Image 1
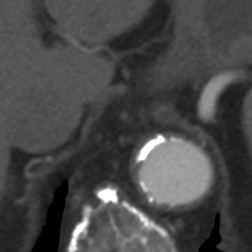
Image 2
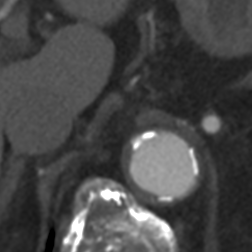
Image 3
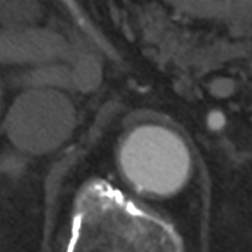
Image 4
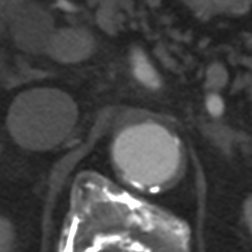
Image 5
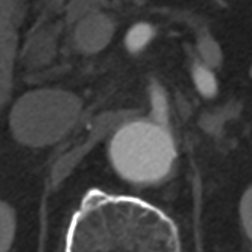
Consecutive axial CT angiogram images running from head to feet.
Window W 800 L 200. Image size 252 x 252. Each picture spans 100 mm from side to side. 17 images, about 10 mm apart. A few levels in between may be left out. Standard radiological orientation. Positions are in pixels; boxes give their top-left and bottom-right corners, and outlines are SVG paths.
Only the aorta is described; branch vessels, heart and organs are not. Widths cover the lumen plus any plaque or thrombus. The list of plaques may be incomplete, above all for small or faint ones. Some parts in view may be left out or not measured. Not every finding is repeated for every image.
Image 1. Aorta outline M158 135L176 137L195 147L205 157L209 177L207 185L196 197L186 202L168 204L149 200L145 196L140 186L142 164L139 152L150 139Z: not aneurysmal, dissected or narrowed, about 28 mm across. Wall calcification: (x=143, y=185), on the right posterior side; (x=146, y=150), on the right anterior side; (x=151, y=199), along the right posterior wall.
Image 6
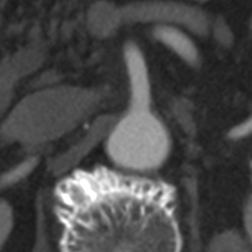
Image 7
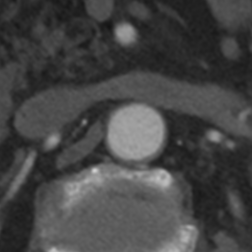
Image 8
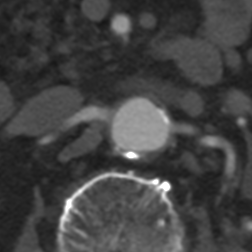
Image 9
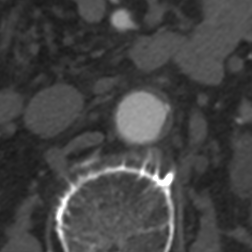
Image 9. Abdominal aorta outline M146 91H156L163 98L165 125L152 138L135 141L120 131L118 111L129 96Z: not aneurysmal, dissected or narrowed, about 20 mm across.
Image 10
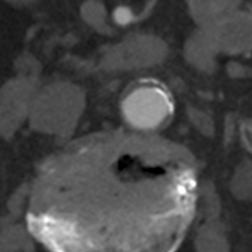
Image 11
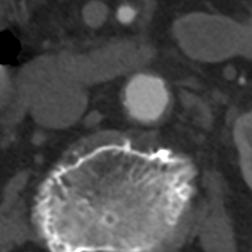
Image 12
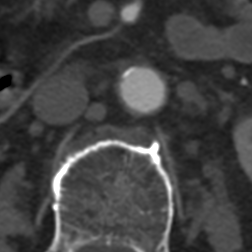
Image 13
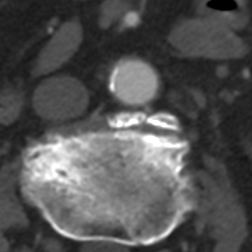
Image 10. Abdominal aorta outline M140 80H155L171 98L170 114L155 128H139L123 110V92L134 81Z: single lumen, without aneurysm or stenosis, 20 x 19 mm. Patent lumen: (x=144, y=108). Non-calcified wall material: (x=139, y=85), along the right anterior wall. Wall calcification: (x=159, y=91), along the left anterior wall.
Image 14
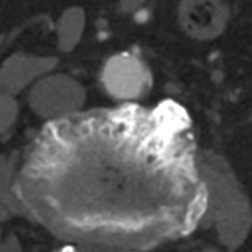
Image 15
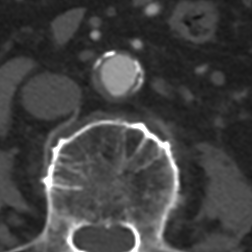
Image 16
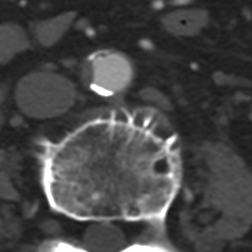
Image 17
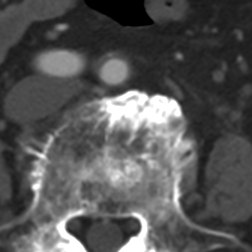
Image 17. Right iliac artery outline M56 53L73 56L77 60V68L66 74L46 70L42 60Z: single lumen, without aneurysm or stenosis, short axis about 9 mm (oblique cut). Left iliac artery outline M108 61H121L124 64V77L121 80H107L103 76V68Z: not aneurysmal, dissected or narrowed, short axis about 8 mm (oblique cut).
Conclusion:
Mild dilatation of the aorta, seen from images 3 to 4. No dissection or stenosis on these images. Atherosclerosis, with calcified and non-calcified wall material.